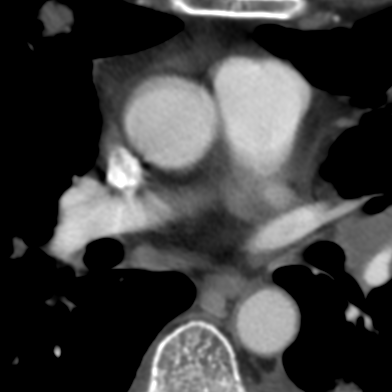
Transverse CT angiography image through the chest.
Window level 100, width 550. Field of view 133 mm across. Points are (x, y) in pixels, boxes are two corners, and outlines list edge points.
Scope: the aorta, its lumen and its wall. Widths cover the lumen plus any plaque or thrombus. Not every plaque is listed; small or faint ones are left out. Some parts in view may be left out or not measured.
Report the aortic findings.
[{"segment": "proximal ascending aorta", "location": "(130, 81)-(216, 165)", "finding": "single lumen, without aneurysm or stenosis", "size": "about 29 mm across"},
{"segment": "descending aorta", "location": "(239, 291)-(293, 351)", "finding": "no aneurysm, dissection or stenosis", "size": "measuring 21 by 19 mm"}]